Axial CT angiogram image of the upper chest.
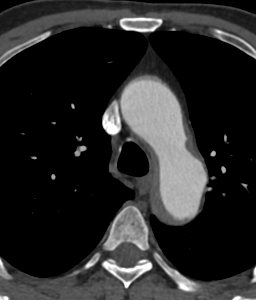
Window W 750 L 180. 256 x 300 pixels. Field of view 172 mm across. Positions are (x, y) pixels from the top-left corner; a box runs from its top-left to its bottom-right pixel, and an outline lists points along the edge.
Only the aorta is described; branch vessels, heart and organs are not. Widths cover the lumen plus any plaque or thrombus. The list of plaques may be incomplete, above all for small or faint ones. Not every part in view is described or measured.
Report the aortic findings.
Aortic arch outline (145, 78) (160, 81) (175, 97) (204, 165) (206, 181) (199, 210) (191, 219) (177, 224) (165, 223) (154, 213) (150, 201) (154, 163) (142, 138) (127, 123) (121, 110) (121, 96) (124, 89) (132, 81): non-enhancing wall thickening beside the lumen, seen along its length, about 36 mm in width. Lumen: about 320 HU. Wall thickening: (160, 209); (191, 146).